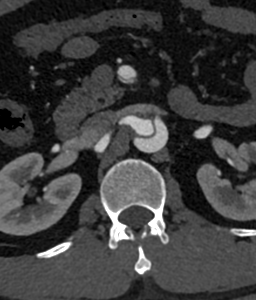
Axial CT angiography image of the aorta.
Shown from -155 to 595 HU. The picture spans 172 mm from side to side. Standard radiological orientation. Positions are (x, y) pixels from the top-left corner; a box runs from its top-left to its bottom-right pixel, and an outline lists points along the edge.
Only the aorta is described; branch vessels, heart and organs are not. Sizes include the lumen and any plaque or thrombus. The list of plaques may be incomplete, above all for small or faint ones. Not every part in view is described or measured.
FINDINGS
Aorta (135, 119)-(167, 151): dissection, about 23 mm across. True lumen: (143, 127), on the right anterior side. False lumen: (155, 143), on the left posterior side, about 350 HU.
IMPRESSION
Dissection of the aorta.